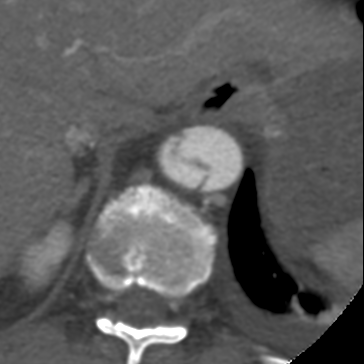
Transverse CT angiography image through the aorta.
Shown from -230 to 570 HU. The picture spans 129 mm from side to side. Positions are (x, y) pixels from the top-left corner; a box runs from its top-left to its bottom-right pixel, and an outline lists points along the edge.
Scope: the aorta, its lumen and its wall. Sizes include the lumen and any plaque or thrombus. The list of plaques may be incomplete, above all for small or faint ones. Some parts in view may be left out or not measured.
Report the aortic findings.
Aorta outline (194, 127) (221, 130) (239, 148) (239, 172) (223, 188) (204, 190) (199, 186) (187, 186) (174, 180) (162, 166) (162, 148) (172, 138) (178, 138): dissected, with a true and a false lumen, measuring 29 by 22 mm. True lumen: (180, 169), on the right side. False lumen: outline (211, 129) (221, 130) (235, 142) (240, 153) (240, 169) (223, 188) (206, 190) (204, 185) (211, 168) (199, 154) (187, 157) (181, 153) (181, 148) (191, 134) (201, 138), on the left side, near 330 HU.